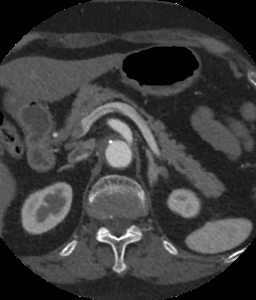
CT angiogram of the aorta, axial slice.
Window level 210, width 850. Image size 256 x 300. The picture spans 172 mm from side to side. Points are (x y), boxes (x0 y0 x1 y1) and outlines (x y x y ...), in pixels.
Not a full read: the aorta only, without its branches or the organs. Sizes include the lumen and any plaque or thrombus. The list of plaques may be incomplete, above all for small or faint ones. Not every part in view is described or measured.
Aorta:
Aorta outline (116 131 120 131 131 138 129 145 131 158 124 166 110 166 104 161 102 155 103 140): single lumen, without aneurysm or stenosis, 25 x 20 mm. Lumen: (119 155), along the left posterior wall. Non-calcified wall material: outline (113 134 119 135 124 139 114 139 112 137 108 142 103 140 107 136), on the anterior side, near 70 HU. Wall calcification: (110 141), along the right anterior wall.
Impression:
No aneurysm, dissection or stenosis here. Atherosclerosis, with calcified plaque and non-calcified plaque or thrombus.